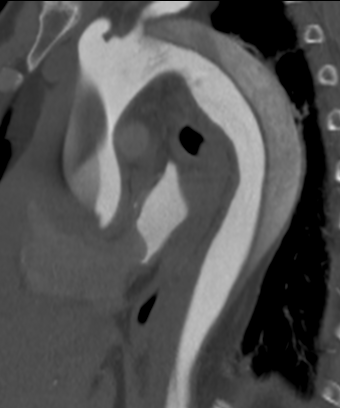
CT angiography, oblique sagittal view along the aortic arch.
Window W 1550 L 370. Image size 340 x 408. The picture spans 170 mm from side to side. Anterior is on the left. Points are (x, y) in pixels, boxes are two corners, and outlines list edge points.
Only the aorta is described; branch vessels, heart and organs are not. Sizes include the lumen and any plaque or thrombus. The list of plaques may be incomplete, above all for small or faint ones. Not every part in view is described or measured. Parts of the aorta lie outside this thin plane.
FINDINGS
Aorta from the ascending part to the diaphragm (21, 18)-(304, 407): dissection, with two lumens, up to about 44 mm wide on this picture. True lumen: outline (137, 30) (215, 63) (250, 106) (264, 147) (253, 239) (191, 367) (187, 407) (165, 407) (169, 383) (195, 283) (239, 171) (233, 143) (177, 72) (149, 81) (115, 125) (98, 93) (82, 85) (77, 46) (92, 38) (127, 38), about 670 HU. False lumen: outline (75, 60) (81, 86) (101, 101) (105, 124) (71, 189) (100, 218) (114, 218) (124, 184) (133, 215) (115, 234) (73, 234) (51, 224) (51, 215) (31, 206) (26, 192) (34, 186) (28, 156) (45, 94); outline (221, 213) (225, 215) (204, 253) (184, 315) (165, 406) (142, 407) (141, 401) (147, 374) (147, 346) (150, 335) (155, 330) (156, 315) (164, 306) (162, 303) (166, 295) (181, 279) (193, 255) (198, 254) (195, 249) (203, 241) (203, 235) (215, 226) (215, 219); outline (177, 18) (193, 18) (222, 35) (231, 35) (267, 70) (284, 97) (284, 106) (291, 110) (304, 157) (285, 221) (224, 314) (221, 311) (250, 249) (264, 245) (265, 147) (259, 120) (230, 76) (195, 49) (155, 38).
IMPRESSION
Dissection of the ascending aorta, aortic arch and descending aorta. Stanford type A dissection, since it involves the ascending aorta.